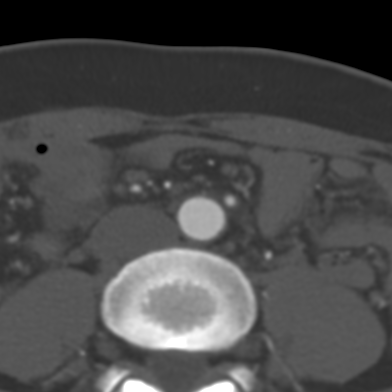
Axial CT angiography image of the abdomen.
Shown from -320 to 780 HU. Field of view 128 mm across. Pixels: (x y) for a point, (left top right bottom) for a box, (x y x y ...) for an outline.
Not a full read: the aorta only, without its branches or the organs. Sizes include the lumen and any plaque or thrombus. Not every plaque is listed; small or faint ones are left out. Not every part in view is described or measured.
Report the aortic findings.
[{"segment": "abdominal aorta", "location": "(179 197 223 239)", "finding": "no aneurysm, dissection or stenosis", "size": "15 x 14 mm"}]